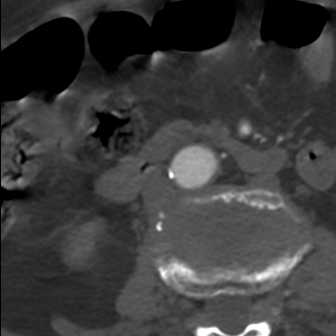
Axial CT angiogram image of the abdomen.
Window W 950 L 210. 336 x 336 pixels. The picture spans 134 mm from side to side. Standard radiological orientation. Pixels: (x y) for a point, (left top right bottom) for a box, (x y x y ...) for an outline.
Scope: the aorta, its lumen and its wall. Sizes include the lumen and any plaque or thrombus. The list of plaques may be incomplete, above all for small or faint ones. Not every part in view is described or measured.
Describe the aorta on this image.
Abdominal aorta: (169 148 213 185)
- finding: not aneurysmal, dissected or narrowed
- size: measuring 18 by 15 mm
- lumen: about 350 HU
- wall calcification: (171 175), on the right side